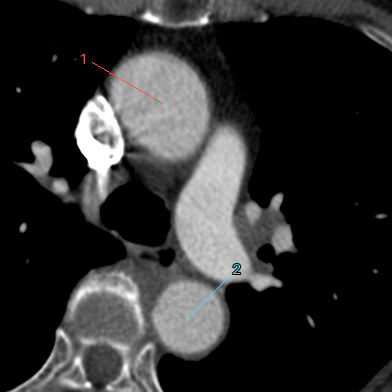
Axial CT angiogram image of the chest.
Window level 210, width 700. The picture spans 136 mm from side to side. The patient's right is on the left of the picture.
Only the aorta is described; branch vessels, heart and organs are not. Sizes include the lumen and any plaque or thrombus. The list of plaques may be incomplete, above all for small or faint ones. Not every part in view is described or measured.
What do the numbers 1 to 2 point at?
1. Lumen of the ascending aorta.
2. Lumen of the descending aorta.
No aneurysm, dissection or stenosis here.